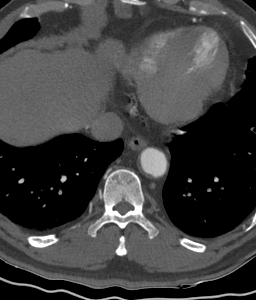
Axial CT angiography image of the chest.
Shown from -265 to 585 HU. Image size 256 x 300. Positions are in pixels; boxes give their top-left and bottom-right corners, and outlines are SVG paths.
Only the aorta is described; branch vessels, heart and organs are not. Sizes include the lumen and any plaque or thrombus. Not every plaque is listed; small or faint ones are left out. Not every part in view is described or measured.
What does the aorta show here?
[{"segment": "descending aorta", "location": "x1=138 y1=149 x2=165 y2=177", "finding": "not aneurysmal, dissected or narrowed", "non-calcified plaque or thrombus": "outline M139 157L144 171L152 174L154 177H148L141 171L138 166Z, along the right posterior wall, about 50 HU"}]